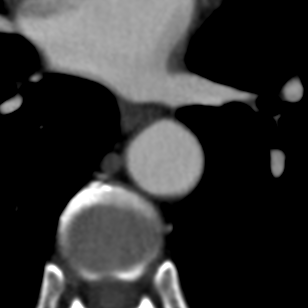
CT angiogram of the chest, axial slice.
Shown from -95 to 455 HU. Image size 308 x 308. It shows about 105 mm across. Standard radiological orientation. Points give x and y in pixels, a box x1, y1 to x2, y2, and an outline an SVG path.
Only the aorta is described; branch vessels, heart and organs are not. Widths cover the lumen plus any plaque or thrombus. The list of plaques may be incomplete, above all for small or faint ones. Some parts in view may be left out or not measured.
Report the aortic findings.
Descending aorta x1=127 y1=120 x2=201 y2=194: single lumen, without aneurysm or stenosis, about 26 mm across.